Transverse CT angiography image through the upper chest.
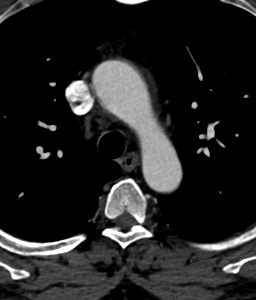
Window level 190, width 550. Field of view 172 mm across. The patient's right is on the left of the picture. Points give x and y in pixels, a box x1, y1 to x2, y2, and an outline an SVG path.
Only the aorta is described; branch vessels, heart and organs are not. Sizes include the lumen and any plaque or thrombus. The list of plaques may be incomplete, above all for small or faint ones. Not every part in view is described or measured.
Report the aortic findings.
Aortic arch outline M107 61L125 63L139 76L144 85L150 112L155 120V124L172 147L180 166L179 181L170 190H157L148 183L143 171L142 141L138 131L110 111L96 92L93 83V75L95 70L102 63Z: unremarkable, seen along its length, about 29 mm in width.